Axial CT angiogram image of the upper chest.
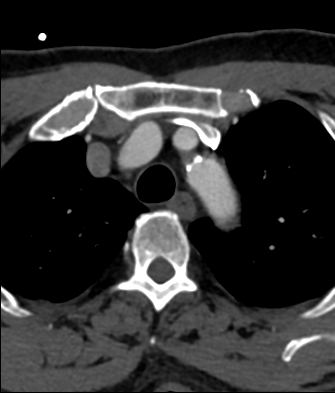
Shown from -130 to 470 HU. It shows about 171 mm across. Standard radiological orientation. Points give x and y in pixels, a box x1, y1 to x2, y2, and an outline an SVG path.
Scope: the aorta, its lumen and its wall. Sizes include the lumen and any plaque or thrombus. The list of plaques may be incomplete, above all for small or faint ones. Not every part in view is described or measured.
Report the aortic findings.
Aortic arch x1=187 y1=156 x2=228 y2=209: single lumen, without aneurysm or stenosis, only partly in this plane. Contrast-filled lumen: near 270 HU. Calcified plaque: (x=198, y=159).